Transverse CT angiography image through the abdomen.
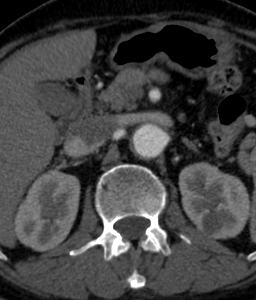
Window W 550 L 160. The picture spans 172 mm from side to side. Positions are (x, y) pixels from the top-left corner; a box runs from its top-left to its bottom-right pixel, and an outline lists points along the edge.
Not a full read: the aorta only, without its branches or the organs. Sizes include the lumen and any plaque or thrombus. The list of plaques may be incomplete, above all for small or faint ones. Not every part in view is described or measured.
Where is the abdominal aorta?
(133, 124)-(167, 156).
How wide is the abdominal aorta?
23 x 21 mm.
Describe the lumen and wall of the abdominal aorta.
Patent lumen: about 260 HU.
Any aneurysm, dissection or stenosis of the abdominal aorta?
Single lumen, without aneurysm or stenosis.